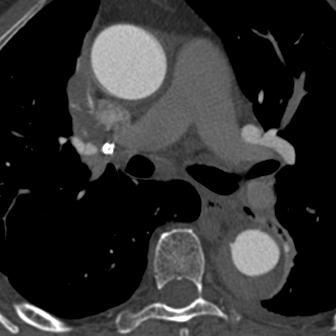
Axial CT angiogram image of the chest.
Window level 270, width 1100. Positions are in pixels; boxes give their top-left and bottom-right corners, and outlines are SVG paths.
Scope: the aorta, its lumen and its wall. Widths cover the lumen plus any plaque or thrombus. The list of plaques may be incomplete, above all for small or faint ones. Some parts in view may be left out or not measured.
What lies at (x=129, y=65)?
Contrast-filled lumen of the ascending aorta.
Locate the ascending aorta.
x1=91 y1=24 x2=164 y2=98.
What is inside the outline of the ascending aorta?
Contrast-filled lumen: about 500 HU.
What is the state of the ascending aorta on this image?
No dissection or stenosis seen.
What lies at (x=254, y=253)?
Contrast-filled lumen of the descending thoracic aorta.
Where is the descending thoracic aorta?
x1=218 y1=227 x2=284 y2=293.
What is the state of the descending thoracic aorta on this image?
Non-enhancing wall thickening beside the lumen.
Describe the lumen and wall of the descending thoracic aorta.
Contrast-filled lumen: outline M246 231H259L268 235L278 248V258L273 266L257 275L243 273L232 258L231 245L242 232Z, on the left anterior side, taking 50% of the vessel's area. Wall thickening: (x=249, y=283), along the right posterior wall, near 80 HU.